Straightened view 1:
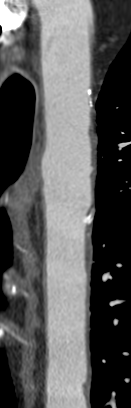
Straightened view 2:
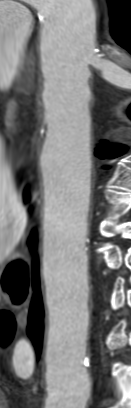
Straightened (curved planar) CT angiography reformats of the aorta in two planes at right angles.
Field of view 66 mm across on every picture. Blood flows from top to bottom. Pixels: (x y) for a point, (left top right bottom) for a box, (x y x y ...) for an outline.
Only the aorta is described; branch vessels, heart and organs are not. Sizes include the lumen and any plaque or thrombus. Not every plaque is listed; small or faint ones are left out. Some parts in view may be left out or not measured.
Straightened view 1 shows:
Aorta from the ascending part to the descending thoracic part (33 0 93 407): no aneurysm, dissection or stenosis, up to about 24 mm wide on this picture. Non-calcified wall material: (87 232); (87 248). Wall calcification: (88 218); (89 92); (90 102).
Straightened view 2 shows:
Aorta from the ascending part to the descending thoracic part outline (23 0 90 0 93 44 106 61 102 70 93 64 87 67 86 82 90 185 85 233 89 241 85 245 88 323 84 352 89 361 85 407 46 407 50 321 43 271 45 191 40 158 45 143 46 79 40 15): no aneurysm, dissection or stenosis, greatest width here about 26 mm. Wall calcification: (41 18); (86 363); (96 51).
Conclusion:
No aneurysm, dissection or stenosis here. Atherosclerosis, with calcified plaque and non-calcified plaque or thrombus.